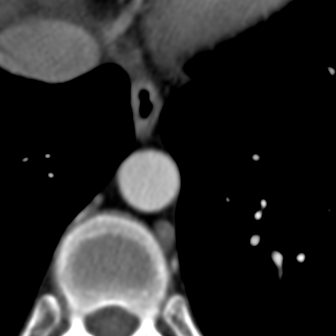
CT angiography of the chest, axial slice.
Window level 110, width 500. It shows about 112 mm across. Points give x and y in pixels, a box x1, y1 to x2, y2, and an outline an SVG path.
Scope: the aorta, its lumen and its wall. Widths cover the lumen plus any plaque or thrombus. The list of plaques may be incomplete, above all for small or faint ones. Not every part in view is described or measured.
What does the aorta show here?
Descending aorta outline M141 153H159L176 170V190L157 209L133 205L122 191V166L133 155Z: unremarkable, diameter about 19 mm.